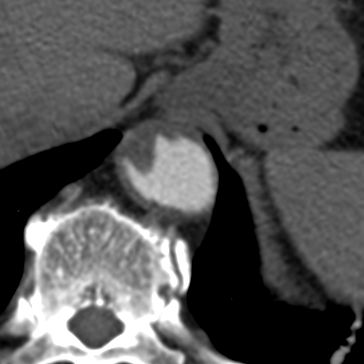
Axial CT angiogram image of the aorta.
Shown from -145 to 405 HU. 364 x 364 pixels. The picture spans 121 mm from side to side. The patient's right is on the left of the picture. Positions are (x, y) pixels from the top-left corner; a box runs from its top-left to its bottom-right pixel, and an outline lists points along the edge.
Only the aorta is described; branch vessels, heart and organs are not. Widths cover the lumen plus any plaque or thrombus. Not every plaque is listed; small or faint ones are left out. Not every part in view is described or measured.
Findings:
Aorta outline (149, 128) (166, 130) (194, 144) (205, 155) (211, 169) (211, 196) (196, 209) (161, 205) (153, 199) (145, 199) (133, 187) (123, 163) (123, 152) (135, 134): not aneurysmal, dissected or narrowed, about 24 mm wide, cut at a slant. Contrast-filled lumen: outline (157, 137) (168, 144) (186, 140) (205, 155) (210, 168) (211, 196) (196, 209) (161, 205) (151, 197) (145, 199) (133, 187) (127, 167) (132, 166) (141, 176) (150, 174), along the left posterior wall, near 240 HU. Non-calcified plaque or thrombus: outline (149, 128) (166, 130) (175, 141) (168, 143) (158, 135) (154, 139) (152, 171) (141, 175) (123, 160) (123, 152) (135, 134), on the right anterior side, near 20 HU.
Conclusion:
No aneurysm, dissection or stenosis here. Non-calcified plaque or thrombus.